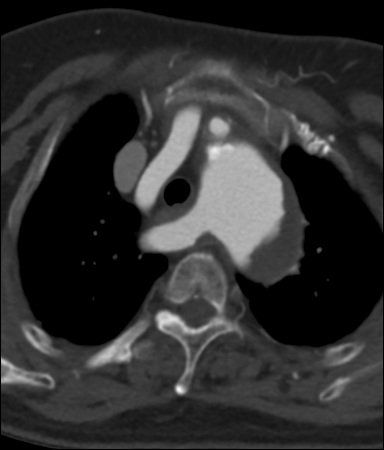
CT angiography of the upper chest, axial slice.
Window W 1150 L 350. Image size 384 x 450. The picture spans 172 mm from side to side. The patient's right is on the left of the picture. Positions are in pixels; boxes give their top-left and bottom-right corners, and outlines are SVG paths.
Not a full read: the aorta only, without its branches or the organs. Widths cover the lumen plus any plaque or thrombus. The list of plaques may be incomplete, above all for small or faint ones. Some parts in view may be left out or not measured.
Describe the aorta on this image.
[{"segment": "aortic arch", "location": "x1=194 y1=117 x2=302 y2=284", "finding": "aneurysm", "size": "cut lengthwise, about 41 mm wide", "lumen": "outline M237 143H247L254 147L279 177L282 183L284 209L276 233L264 239L252 251L249 262L243 266H239L231 258L225 246L213 234L201 230L194 212L201 174L206 163L223 157L231 150H237Z", "non-calcified plaque or thrombus": "(x=240, y=132); (x=275, y=259)", "calcified plaque": "(x=214, y=150)"}]